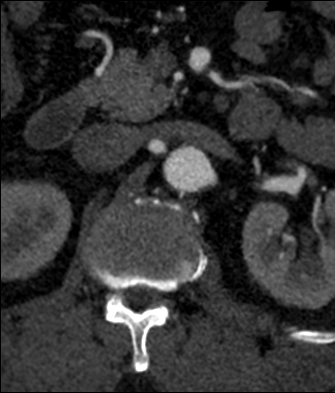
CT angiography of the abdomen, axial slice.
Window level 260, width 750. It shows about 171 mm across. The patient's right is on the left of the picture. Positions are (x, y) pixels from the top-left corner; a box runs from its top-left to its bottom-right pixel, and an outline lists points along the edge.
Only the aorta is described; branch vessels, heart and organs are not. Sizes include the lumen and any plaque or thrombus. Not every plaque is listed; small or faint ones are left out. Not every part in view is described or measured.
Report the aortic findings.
Abdominal aorta (164, 147)-(213, 190): no aneurysm, dissection or stenosis, about 24 mm across.